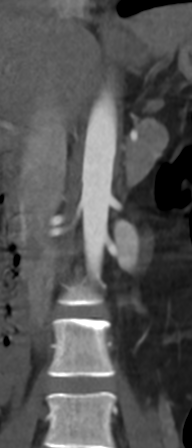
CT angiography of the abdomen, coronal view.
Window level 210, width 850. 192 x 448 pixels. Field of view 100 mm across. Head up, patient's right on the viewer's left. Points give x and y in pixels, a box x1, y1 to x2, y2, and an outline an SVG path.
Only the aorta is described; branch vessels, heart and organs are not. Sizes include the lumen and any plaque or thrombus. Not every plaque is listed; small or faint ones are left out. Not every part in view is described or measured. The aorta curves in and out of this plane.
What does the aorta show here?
Aorta from the diaphragm to the abdominal part outline M103 98H108L112 102L116 135L109 186L112 199L107 208L105 223L107 240L101 250L98 269H91L88 264L83 216L79 210V204L82 197L83 159L89 122L96 104Z: normal, up to about 15 mm wide on this picture.